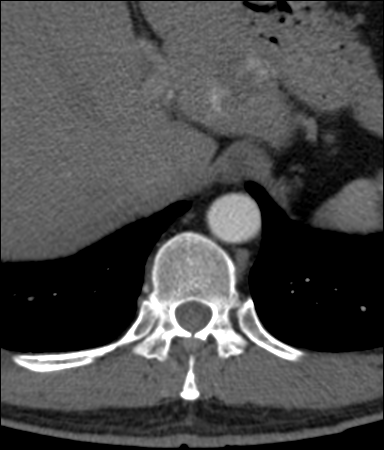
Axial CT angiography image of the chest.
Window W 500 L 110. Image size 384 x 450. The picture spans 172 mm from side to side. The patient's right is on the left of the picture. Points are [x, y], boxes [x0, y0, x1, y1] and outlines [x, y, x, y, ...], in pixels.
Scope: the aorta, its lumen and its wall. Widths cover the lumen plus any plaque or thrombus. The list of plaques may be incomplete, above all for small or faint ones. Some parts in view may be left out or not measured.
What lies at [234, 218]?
Lumen of the descending aorta.
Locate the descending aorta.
[209, 195, 258, 240].
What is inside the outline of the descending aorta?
Lumen: near 200 HU.
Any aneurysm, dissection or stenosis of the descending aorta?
No aneurysm, dissection or stenosis.
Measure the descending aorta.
Measuring 23 by 20 mm.